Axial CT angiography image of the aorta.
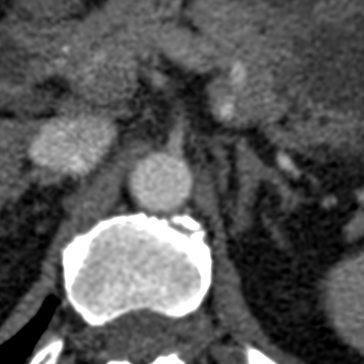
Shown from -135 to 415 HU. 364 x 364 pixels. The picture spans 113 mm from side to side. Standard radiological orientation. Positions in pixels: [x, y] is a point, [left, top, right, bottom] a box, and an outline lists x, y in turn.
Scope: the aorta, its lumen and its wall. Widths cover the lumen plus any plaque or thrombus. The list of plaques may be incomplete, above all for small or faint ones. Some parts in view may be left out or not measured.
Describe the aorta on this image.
Aorta outline [157, 152, 181, 154, 193, 170, 193, 194, 172, 210, 149, 210, 137, 200, 131, 187, 135, 166]: single lumen, without aneurysm or stenosis, about 19 mm across.